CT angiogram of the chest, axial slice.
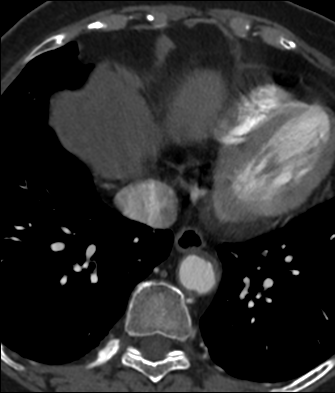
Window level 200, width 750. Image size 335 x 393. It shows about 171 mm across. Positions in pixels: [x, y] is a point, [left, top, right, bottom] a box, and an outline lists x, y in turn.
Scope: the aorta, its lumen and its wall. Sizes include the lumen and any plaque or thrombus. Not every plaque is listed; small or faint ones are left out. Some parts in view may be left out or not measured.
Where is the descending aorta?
[179, 250, 219, 292].
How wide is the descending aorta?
Measuring 22 by 21 mm.
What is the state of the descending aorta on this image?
Single lumen, without aneurysm or stenosis.
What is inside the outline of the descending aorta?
Patent lumen: outline [191, 254, 209, 262, 213, 268, 215, 282, 213, 287, 206, 292, 189, 290, 179, 280, 181, 262]. Non-calcified plaque or thrombus: outline [194, 250, 202, 250, 218, 262, 218, 280, 215, 278, 211, 262, 193, 253], along the left anterior wall, about 20 HU.